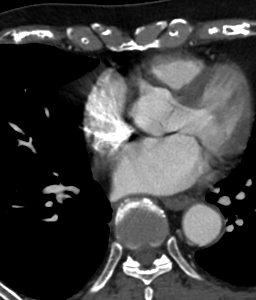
Transverse CT angiography image through the chest.
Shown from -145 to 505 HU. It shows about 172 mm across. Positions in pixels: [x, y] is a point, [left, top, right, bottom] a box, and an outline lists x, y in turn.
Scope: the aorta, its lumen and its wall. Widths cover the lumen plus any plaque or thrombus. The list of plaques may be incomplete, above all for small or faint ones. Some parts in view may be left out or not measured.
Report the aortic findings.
Descending aorta [179, 200, 223, 246]: mildly dilated, 31 x 30 mm. Patent lumen: outline [197, 205, 205, 206, 212, 210, 218, 215, 220, 222, 218, 232, 205, 243, 195, 242, 190, 239, 184, 228, 186, 214, 191, 208], near 300 HU. Non-calcified wall material: [210, 205], along the anterior wall.